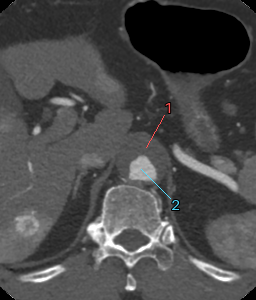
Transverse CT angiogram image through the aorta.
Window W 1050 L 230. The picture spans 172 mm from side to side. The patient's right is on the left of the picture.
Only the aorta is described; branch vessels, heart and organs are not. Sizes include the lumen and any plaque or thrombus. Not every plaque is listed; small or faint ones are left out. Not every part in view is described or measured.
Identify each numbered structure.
1. Wall thickening in the aorta.
2. Contrast-filled lumen of the aorta.
Non-enhancing wall thickening of the aorta.